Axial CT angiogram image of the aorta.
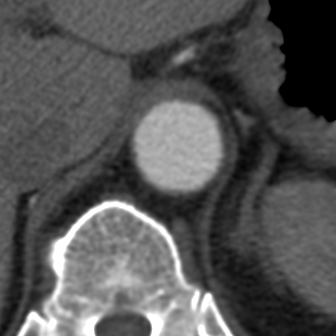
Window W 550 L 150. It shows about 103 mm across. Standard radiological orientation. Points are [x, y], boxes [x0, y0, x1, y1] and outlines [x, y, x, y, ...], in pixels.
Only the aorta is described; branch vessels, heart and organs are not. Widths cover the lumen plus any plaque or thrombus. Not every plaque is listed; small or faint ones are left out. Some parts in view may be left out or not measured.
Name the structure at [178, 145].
Contrast-filled lumen of the aorta.
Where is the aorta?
[133, 101, 222, 190].
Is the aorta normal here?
No aneurysm, dissection or stenosis.
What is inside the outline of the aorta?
Contrast-filled lumen: near 240 HU.
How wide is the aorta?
About 28 mm across.